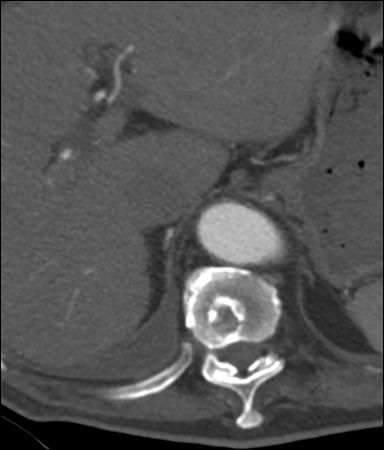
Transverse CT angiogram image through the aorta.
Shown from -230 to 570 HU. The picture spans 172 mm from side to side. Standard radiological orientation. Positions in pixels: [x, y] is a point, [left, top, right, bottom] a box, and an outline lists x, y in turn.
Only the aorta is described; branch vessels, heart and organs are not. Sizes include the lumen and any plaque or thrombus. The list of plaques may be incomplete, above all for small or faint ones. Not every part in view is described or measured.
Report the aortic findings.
Aorta [200, 204, 276, 263]: no aneurysm, dissection or stenosis, about 25 mm wide, cut at a slant.